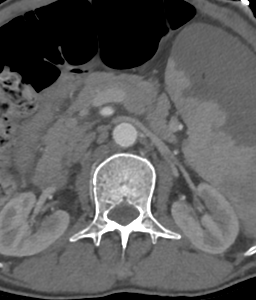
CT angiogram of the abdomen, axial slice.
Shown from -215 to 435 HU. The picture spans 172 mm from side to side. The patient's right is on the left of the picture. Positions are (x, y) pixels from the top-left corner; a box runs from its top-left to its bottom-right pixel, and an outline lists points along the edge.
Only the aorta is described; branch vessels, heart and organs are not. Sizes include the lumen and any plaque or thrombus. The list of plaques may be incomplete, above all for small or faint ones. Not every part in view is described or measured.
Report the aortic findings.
Abdominal aorta outline (121, 123) (130, 124) (136, 131) (134, 141) (127, 146) (121, 146) (113, 137) (114, 129): no aneurysm, dissection or stenosis, 16 x 15 mm.